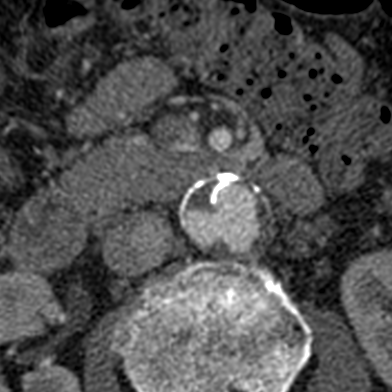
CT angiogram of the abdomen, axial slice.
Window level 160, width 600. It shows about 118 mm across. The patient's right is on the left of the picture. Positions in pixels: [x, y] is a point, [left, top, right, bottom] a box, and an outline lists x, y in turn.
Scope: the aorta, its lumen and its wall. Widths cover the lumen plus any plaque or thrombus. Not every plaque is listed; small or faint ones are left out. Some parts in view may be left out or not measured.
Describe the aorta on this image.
Abdominal aorta: [180, 172, 268, 256]
- finding: wall thickened by plaque or thrombus, with at most mild narrowing of the lumen
- size: diameter about 26 mm
- lumen: outline [231, 184, 246, 188, 251, 193, 248, 197, 255, 200, 253, 222, 257, 224, 257, 235, 243, 251, 233, 250, 219, 234, 210, 244, 203, 245, 185, 227, 186, 211, 217, 212, 222, 203, 216, 193, 226, 192], 50% of the cross-section, near 240 HU
- non-calcified wall material: [198, 201], on the right anterior side; [221, 247], on the posterior side; [260, 215], on the left side
- calcified plaque: [199, 184], along the right anterior wall; [223, 177], on the anterior side; [256, 189], along the left anterior wall